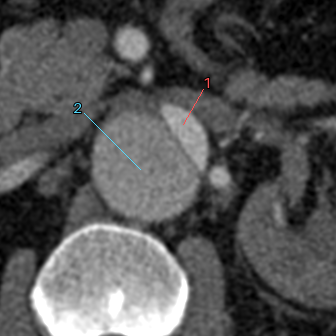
CT angiography of the abdomen, axial slice.
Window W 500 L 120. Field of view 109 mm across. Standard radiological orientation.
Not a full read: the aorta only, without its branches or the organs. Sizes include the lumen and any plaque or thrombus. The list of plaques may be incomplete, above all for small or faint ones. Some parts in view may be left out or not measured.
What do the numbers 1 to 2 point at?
1. True lumen of the abdominal aorta.
2. False lumen of the abdominal aorta.
Dissection of the abdominal aorta.